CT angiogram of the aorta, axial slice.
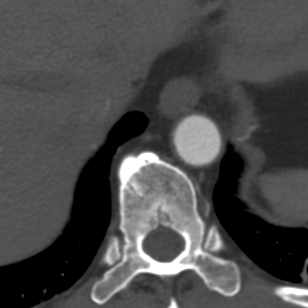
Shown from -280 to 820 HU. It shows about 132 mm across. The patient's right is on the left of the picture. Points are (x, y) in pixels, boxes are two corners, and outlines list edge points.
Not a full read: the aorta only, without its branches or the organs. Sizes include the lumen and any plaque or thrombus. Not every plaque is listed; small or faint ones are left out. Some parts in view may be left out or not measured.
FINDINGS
Aorta (170, 116)-(219, 165): no aneurysm, dissection or stenosis, 21 x 21 mm.
IMPRESSION
No aneurysm, dissection or stenosis here.